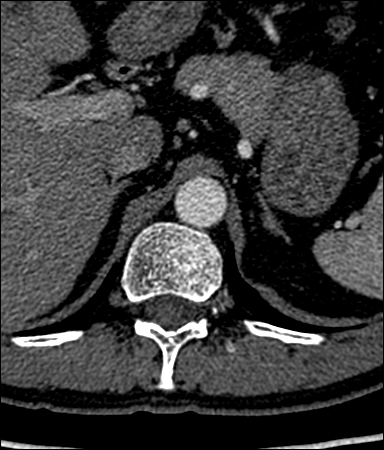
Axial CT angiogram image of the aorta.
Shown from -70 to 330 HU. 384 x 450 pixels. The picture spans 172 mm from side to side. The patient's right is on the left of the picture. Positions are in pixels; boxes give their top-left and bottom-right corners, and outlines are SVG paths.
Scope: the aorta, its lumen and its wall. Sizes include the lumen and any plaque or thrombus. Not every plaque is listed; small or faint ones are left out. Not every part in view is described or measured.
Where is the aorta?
x1=176 y1=177 x2=225 y2=225.
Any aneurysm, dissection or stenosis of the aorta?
Not aneurysmal, dissected or narrowed.
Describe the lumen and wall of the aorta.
Contrast-filled lumen: near 200 HU.
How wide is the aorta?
About 22 mm across.